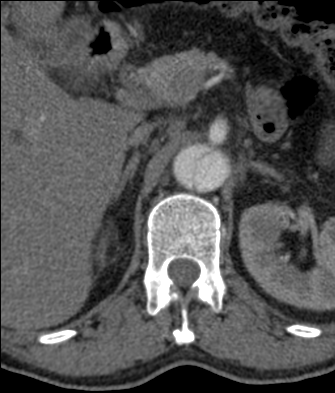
CT angiogram of the aorta, axial slice.
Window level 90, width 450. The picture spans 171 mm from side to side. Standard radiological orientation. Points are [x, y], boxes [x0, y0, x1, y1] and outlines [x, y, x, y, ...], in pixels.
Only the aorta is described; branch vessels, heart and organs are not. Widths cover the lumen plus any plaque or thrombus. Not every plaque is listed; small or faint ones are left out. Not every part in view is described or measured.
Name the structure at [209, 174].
True lumen of the aorta.
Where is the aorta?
[176, 147, 227, 190].
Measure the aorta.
27 x 22 mm.
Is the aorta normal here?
Dissected, with a true and a false lumen.
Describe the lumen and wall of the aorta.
True lumen: outline [214, 152, 224, 160, 227, 169, 226, 176, 217, 186, 199, 190, 193, 182, 195, 173, 191, 167, 198, 160], along the left posterior wall, near 180 HU. False lumen: outline [190, 147, 198, 149, 202, 147, 203, 151, 195, 158, 195, 162, 190, 167, 192, 182, 187, 185, 177, 176, 176, 161, 177, 157], along the right wall, near 170 HU.